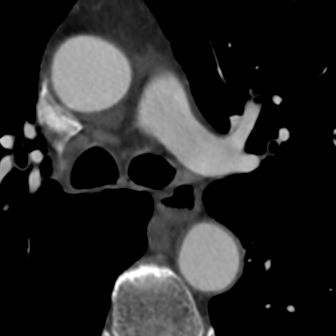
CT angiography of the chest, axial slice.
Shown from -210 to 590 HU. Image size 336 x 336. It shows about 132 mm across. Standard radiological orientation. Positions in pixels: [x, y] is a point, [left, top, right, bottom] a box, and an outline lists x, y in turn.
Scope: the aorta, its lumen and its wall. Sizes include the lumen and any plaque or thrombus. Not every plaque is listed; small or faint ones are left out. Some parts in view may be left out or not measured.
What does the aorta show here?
Ascending aorta outline [80, 36, 107, 42, 128, 63, 126, 91, 105, 108, 70, 108, 54, 87, 52, 67, 57, 52, 65, 42]: single lumen, without aneurysm or stenosis, 31 x 29 mm.
Descending thoracic aorta outline [199, 224, 210, 224, 221, 229, 233, 241, 238, 255, 233, 278, 217, 290, 203, 290, 190, 283, 181, 272, 180, 253, 183, 243, 190, 231]: not aneurysmal, dissected or narrowed, measuring 26 by 23 mm. Contrast-filled lumen: about 300 HU.